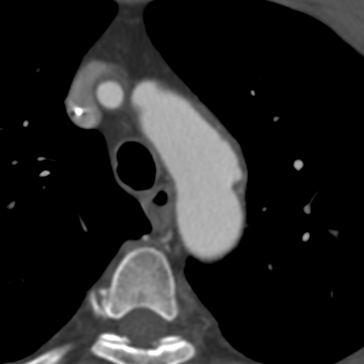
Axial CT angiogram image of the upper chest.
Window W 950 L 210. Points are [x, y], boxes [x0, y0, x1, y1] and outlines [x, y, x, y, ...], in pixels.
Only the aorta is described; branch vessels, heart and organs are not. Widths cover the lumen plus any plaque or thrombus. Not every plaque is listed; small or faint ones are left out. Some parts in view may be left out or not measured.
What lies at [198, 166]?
Contrast-filled lumen of the aortic arch.
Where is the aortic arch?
Outline [144, 82, 151, 82, 160, 91, 185, 100, 227, 142, 236, 156, 240, 175, 231, 184, 231, 191, 236, 193, 240, 208, 240, 228, 231, 246, 220, 253, 199, 255, 184, 242, 177, 220, 177, 184, 142, 127, 142, 111, 133, 103, 135, 89].
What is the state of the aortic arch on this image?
Single lumen, without aneurysm or stenosis.
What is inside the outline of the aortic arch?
Contrast-filled lumen: near 380 HU.